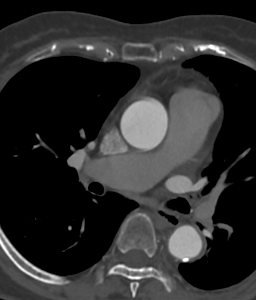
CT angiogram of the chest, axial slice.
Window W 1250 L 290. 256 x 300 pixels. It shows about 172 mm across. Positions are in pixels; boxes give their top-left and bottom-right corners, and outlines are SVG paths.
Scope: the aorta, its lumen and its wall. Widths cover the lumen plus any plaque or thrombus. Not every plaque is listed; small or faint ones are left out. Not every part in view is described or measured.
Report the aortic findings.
Proximal ascending aorta x1=120 y1=98 x2=167 y2=150: not aneurysmal, dissected or narrowed, diameter about 33 mm. Patent lumen: about 500 HU.
Descending thoracic aorta x1=168 y1=225 x2=201 y2=261: no aneurysm, dissection or stenosis, measuring 24 by 22 mm. Patent lumen: near 500 HU. Calcified plaque: (x=185, y=259), along the posterior wall.